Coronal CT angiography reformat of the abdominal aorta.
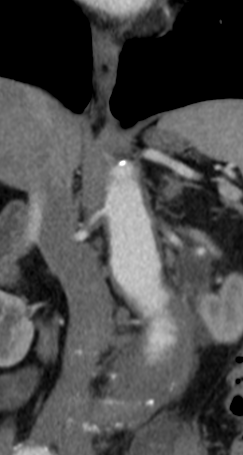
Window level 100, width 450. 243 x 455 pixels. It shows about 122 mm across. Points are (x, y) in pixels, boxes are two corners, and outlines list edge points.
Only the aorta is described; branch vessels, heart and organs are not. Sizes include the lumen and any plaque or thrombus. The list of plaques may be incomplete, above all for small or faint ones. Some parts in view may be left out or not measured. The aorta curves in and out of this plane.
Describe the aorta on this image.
Abdominal aorta: outline (117, 161) (128, 161) (132, 165) (132, 179) (140, 189) (141, 202) (151, 222) (152, 237) (159, 254) (159, 270) (113, 270) (111, 266) (110, 225) (108, 217) (102, 210) (110, 183) (112, 169) (110, 166)
- finding: single lumen, without aneurysm or stenosis
- size: up to about 22 mm wide on this picture
- wall calcification: (122, 163)
Abdominal aorta: outline (113, 271) (159, 271) (160, 287) (176, 292) (180, 308) (190, 309) (198, 324) (187, 338) (196, 341) (188, 361) (195, 366) (178, 380) (182, 392) (154, 405) (123, 401) (145, 399) (117, 394) (126, 390) (111, 385) (123, 383) (116, 364) (153, 322) (131, 306) (134, 297)
- finding: aneurysmal dilatation
- size: cut off-center by this plane
- patent lumen: (145, 289), near 200 HU
- non-calcified wall material: (136, 305); outline (168, 292) (178, 294) (180, 308) (189, 309) (198, 324) (187, 338) (196, 342) (191, 366) (175, 396) (129, 398) (116, 388) (123, 383) (116, 370) (124, 350) (140, 332) (148, 335) (151, 359) (176, 340) (164, 310)